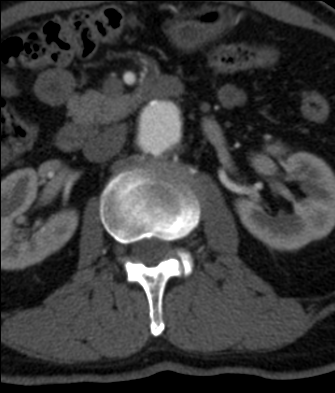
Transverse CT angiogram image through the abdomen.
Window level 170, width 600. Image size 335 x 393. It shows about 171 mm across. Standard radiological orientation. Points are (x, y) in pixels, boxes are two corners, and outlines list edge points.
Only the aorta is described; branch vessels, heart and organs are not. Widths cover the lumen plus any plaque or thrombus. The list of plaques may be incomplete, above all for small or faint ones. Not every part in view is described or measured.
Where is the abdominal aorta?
(139, 98)-(180, 155).
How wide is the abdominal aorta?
Short axis about 22 mm (oblique cut).
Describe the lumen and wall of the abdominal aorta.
Lumen: near 270 HU.
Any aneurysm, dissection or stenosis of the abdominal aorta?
Single lumen, without aneurysm or stenosis.